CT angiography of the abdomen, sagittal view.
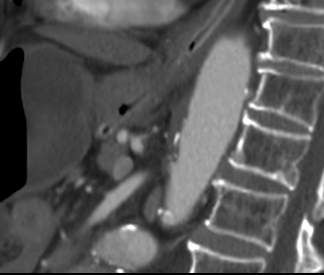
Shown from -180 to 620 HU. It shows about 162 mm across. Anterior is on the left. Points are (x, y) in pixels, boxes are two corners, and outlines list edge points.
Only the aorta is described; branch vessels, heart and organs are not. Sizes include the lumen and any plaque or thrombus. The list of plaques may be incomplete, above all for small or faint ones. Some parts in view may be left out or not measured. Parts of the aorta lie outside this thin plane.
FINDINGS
Aorta from the diaphragm to the abdominal part outline (223, 32) (247, 32) (252, 40) (249, 91) (235, 131) (201, 198) (185, 219) (176, 224) (164, 224) (158, 210) (166, 203) (169, 163) (173, 159) (169, 153) (177, 146) (173, 143) (174, 133) (183, 126) (183, 115) (188, 114) (197, 76) (208, 52): mildly dilated in the abdominal part, greatest width here about 26 mm. Non-calcified plaque or thrombus: outline (224, 32) (247, 32) (252, 40) (252, 48) (249, 49) (239, 35) (229, 38) (223, 35), near 90 HU. Wall calcification: (160, 211); (177, 136); (246, 91).
Abdominal aorta outline (128, 221) (140, 222) (140, 226) (146, 228) (143, 231) (148, 232) (157, 245) (150, 261) (137, 269) (120, 270) (124, 272) (59, 272) (78, 265) (93, 265) (93, 261) (85, 260) (92, 256) (91, 246) (109, 231) (108, 225) (126, 225): single lumen, without aneurysm or stenosis, greatest width here about 22 mm. Lumen: (128, 248). Non-calcified plaque or thrombus: (102, 267). Wall calcification: (130, 226).
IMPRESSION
Mild dilatation of the abdominal aorta. Atherosclerosis, with calcified plaque and non-calcified plaque or thrombus.